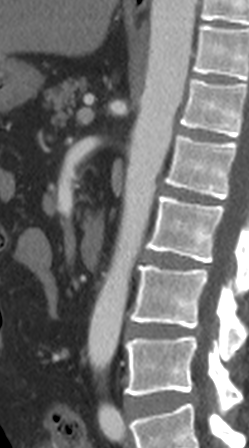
CT angiogram of the abdomen, sagittal view.
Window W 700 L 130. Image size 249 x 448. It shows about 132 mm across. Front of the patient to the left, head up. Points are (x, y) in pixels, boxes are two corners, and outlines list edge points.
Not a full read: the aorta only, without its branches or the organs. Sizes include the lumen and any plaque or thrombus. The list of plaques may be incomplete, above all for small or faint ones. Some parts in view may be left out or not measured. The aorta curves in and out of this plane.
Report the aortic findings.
Aorta from the descending thoracic part to the abdominal part outline (153, 0) (196, 0) (190, 54) (181, 102) (172, 120) (170, 141) (156, 173) (160, 184) (153, 192) (141, 242) (129, 270) (116, 346) (104, 366) (95, 366) (89, 352) (89, 333) (95, 306) (114, 262) (121, 235) (130, 147) (141, 110) (140, 97) (146, 87): not aneurysmal, dissected or narrowed, greatest width here about 22 mm.